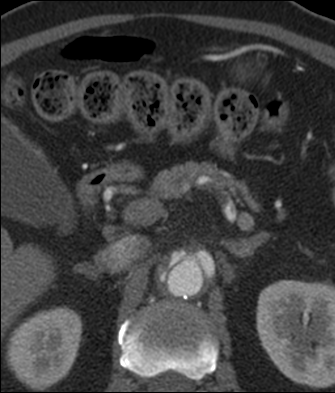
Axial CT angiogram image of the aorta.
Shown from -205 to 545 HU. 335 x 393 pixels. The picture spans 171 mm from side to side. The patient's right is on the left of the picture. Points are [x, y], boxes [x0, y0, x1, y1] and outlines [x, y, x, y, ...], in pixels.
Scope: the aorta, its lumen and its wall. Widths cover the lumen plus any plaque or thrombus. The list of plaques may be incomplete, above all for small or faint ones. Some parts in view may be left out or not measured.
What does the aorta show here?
[{"segment": "aorta", "location": "[156, 246, 213, 299]", "finding": "dissected, with a true and a false lumen", "size": "measuring 30 by 27 mm", "true lumen": "outline [187, 257, 193, 257, 201, 270, 201, 286, 193, 294, 174, 295, 169, 288, 169, 274, 172, 270, 175, 271]", "false lumen": "[170, 261], around most of the circumference, near 230 HU"}]